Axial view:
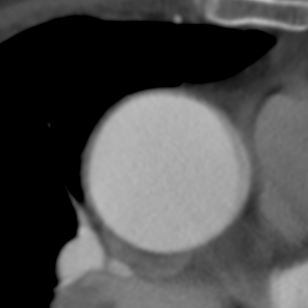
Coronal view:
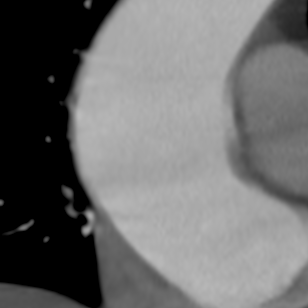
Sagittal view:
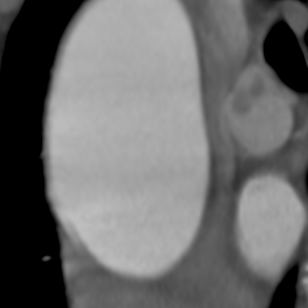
Enlarged CT angiogram views of one spot on the aorta in three planes.
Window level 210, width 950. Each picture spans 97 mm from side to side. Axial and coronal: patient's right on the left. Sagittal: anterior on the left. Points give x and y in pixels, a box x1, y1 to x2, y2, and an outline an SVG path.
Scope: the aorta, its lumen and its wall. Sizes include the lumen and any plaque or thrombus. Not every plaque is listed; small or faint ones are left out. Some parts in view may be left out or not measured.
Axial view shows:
Ascending aorta x1=88 y1=93 x2=247 y2=252: aneurysmal, about 50 mm across. Contrast-filled lumen: about 370 HU.
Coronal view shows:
Ascending aorta x1=75 y1=0 x2=307 y2=262: aneurysmal, greatest width here about 49 mm.
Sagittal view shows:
Ascending aorta x1=48 y1=0 x2=206 y2=270: aneurysmal dilatation, greatest width here about 49 mm.
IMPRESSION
Aneurysm of the ascending aorta.